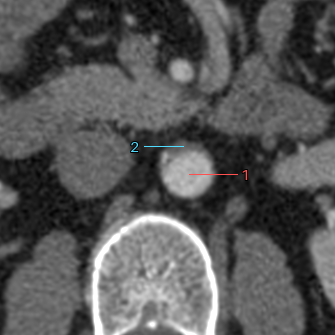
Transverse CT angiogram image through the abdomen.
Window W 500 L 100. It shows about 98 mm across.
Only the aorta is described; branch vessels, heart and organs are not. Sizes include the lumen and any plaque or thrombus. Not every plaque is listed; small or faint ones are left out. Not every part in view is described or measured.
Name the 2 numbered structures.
1. Patent lumen of the abdominal aorta.
2. Non-calcified wall material in the abdominal aorta.
No aneurysm, dissection or stenosis here. Atherosclerosis, with non-calcified plaque or thrombus.